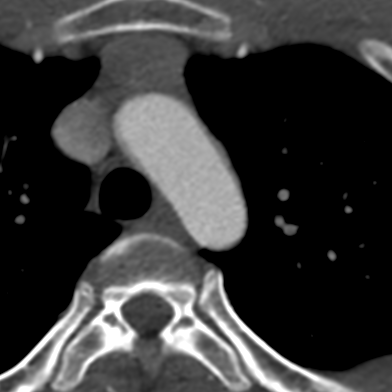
Transverse CT angiography image through the upper chest.
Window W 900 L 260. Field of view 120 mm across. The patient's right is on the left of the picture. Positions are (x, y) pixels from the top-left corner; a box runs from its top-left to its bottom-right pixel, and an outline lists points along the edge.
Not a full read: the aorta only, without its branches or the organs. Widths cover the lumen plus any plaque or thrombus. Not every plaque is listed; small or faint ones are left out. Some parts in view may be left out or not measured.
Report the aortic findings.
[{"segment": "aortic arch", "location": "outline (148, 93) (160, 93) (182, 102) (227, 162) (244, 208) (242, 234) (228, 246) (202, 246) (186, 230) (160, 188) (118, 140) (116, 113) (127, 100)", "finding": "normal", "size": "cut lengthwise, about 23 mm wide"}]